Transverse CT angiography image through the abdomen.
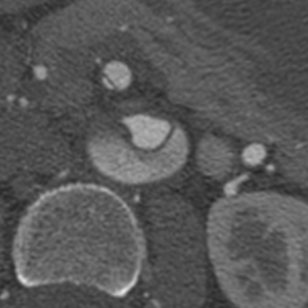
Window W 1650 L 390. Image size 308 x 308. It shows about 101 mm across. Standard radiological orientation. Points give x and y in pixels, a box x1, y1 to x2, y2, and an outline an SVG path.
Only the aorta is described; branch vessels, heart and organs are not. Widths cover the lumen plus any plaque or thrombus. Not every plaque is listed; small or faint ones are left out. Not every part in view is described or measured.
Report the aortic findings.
Abdominal aorta: outline M124 116H151L175 122L186 137V161L173 174L151 182L122 184L101 174L89 158L87 143L98 132L114 128Z
- finding: dissection, with two lumens
- size: short axis about 22 mm (oblique cut)
- true lumen: (x=158, y=133), on the left anterior side
- false lumen: (x=117, y=161), along the right posterior wall, about 410 HU